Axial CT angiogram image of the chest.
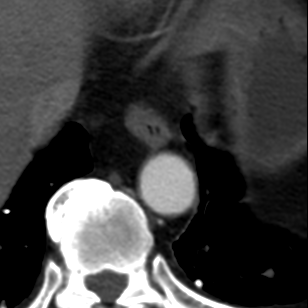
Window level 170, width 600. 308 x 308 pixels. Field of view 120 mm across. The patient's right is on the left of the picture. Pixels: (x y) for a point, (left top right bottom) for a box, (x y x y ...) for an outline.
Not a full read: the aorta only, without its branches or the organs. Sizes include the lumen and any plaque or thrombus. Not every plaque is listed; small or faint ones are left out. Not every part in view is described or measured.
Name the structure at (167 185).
Contrast-filled lumen of the descending aorta.
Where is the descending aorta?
(141 156 194 212).
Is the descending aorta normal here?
No aneurysm, dissection or stenosis.
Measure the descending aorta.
23 x 21 mm.
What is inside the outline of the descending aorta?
Contrast-filled lumen: about 300 HU.